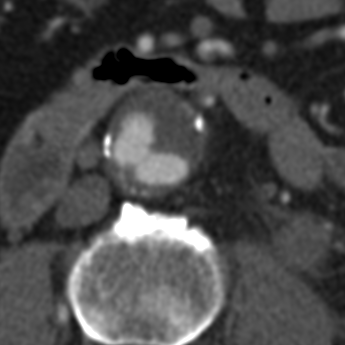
CT angiogram of the abdomen, axial slice.
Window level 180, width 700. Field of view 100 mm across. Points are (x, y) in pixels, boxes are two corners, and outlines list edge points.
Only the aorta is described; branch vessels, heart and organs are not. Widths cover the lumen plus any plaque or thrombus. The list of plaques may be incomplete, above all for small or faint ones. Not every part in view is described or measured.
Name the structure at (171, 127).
Non-calcified wall material in the abdominal aorta.
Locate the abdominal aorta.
(102, 94)-(205, 196).
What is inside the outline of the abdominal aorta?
Contrast-filled lumen: outline (135, 117) (142, 117) (152, 127) (152, 140) (147, 145) (151, 154) (176, 156) (184, 161) (186, 171) (177, 180) (171, 176) (170, 183) (149, 183) (137, 176) (133, 162) (114, 157) (114, 147) (125, 124), on the right posterior side, about 280 HU. Non-calcified wall material: outline (146, 94) (186, 103) (188, 124) (205, 137) (200, 166) (174, 190) (138, 190) (111, 166) (112, 158) (133, 163) (136, 176) (149, 184) (172, 184) (187, 171) (176, 155) (148, 150) (153, 127) (142, 116) (130, 118) (118, 135) (109, 132) (116, 113). Wall calcification: (107, 141), on the right side; (198, 123), along the left anterior wall.
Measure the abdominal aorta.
Diameter about 30 mm.
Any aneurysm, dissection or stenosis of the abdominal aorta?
Aneurysmal dilatation.